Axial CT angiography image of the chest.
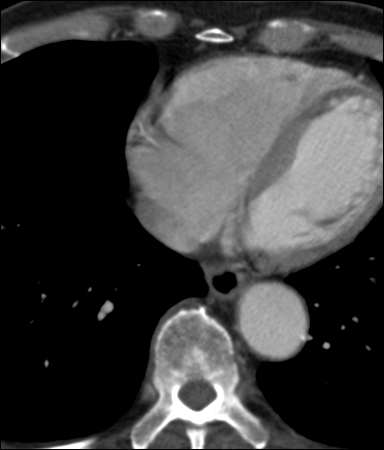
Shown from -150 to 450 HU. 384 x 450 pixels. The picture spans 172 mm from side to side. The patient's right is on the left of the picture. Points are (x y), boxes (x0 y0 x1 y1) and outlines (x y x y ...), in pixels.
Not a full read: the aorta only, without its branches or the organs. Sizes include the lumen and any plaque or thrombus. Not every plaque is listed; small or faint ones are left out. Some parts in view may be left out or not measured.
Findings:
Descending aorta outline (255 285 279 285 299 300 305 318 305 336 285 356 272 356 255 350 240 329 242 300): mildly dilated, 34 x 29 mm.
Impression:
Mild dilatation of the descending aorta.